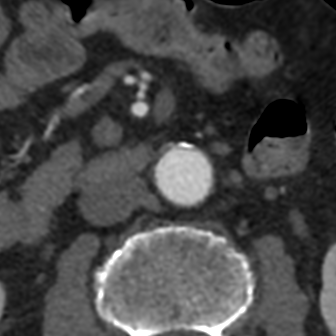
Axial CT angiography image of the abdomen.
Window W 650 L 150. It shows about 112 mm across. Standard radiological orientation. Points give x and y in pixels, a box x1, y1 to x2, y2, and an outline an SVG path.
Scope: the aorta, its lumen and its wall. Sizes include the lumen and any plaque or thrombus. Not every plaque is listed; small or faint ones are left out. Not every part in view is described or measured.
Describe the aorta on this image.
Abdominal aorta: x1=154 y1=143 x2=212 y2=204
- finding: no aneurysm, dissection or stenosis
- size: 21 x 19 mm
- contrast-filled lumen: near 310 HU